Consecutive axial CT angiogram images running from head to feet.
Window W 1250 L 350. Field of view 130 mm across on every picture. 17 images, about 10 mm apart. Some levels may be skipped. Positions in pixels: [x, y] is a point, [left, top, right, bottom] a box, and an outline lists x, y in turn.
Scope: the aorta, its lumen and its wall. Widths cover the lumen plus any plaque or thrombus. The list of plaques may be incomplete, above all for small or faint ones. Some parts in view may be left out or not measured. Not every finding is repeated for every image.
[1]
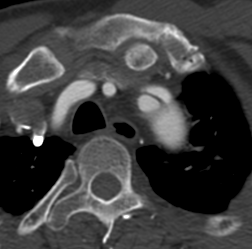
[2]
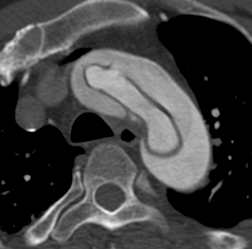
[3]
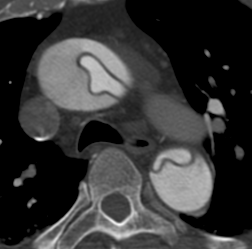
Image 3. Ascending aorta [38, 38, 131, 111]: dissection, short axis about 38 mm (oblique cut). True lumen: [100, 81], on the left side. False lumen: [63, 81], around most of the circumference, near 410 HU. Descending thoracic aorta [149, 148, 212, 215]: dissected, with a true and a false lumen, 37 x 30 mm. True lumen: [180, 156], on the anterior side. False lumen: [185, 188], about 550 HU.
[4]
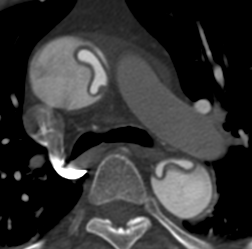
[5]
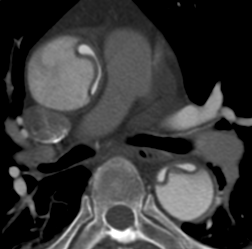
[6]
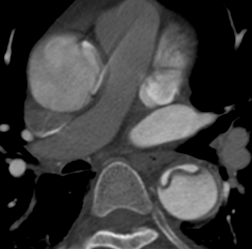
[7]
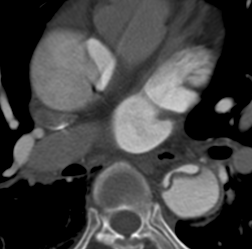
Image 4. Ascending aorta [30, 36, 107, 109]: dissection, with two lumens, about 40 mm across. True lumen: [91, 58], on the left side. False lumen: [57, 78]; [102, 56], on the left anterior side. Descending thoracic aorta [151, 158, 213, 219]: dissected, with a true and a false lumen, 35 x 29 mm. True lumen: [186, 165], on the anterior side. False lumen: [185, 195], near 550 HU.
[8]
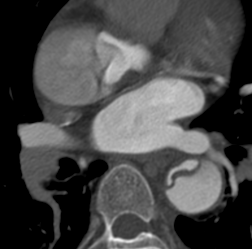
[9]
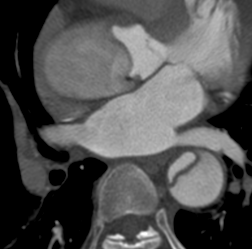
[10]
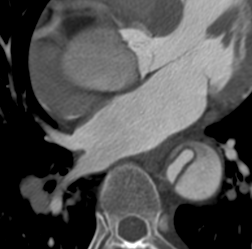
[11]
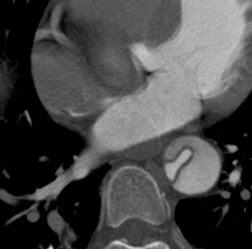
Image 8. Descending thoracic aorta [165, 158, 222, 213]: dissection, with two lumens, diameter about 30 mm. True lumen: [191, 164], on the right anterior side. False lumen: [196, 192], near 500 HU.
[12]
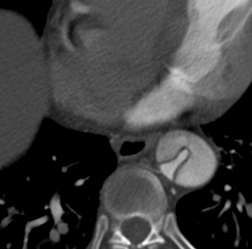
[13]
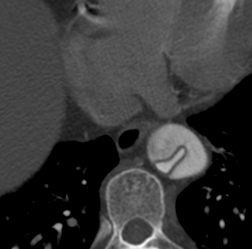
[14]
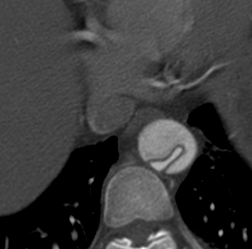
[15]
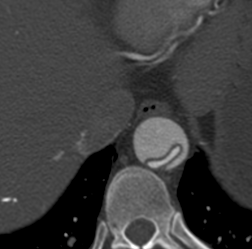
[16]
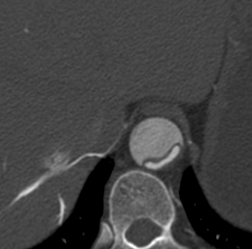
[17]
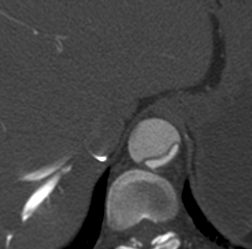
Image 14. Aorta [138, 118, 196, 173]: dissection, diameter about 29 mm. True lumen: [162, 165], on the posterior side. False lumen: [159, 137], around most of the circumference, near 430 HU.
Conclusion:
Dissection of the ascending aorta, aortic arch and descending thoracic aorta, seen from images 2 to 17, widest on image 7 (short axis about 40 mm). Stanford type A dissection, since it involves the ascending aorta.